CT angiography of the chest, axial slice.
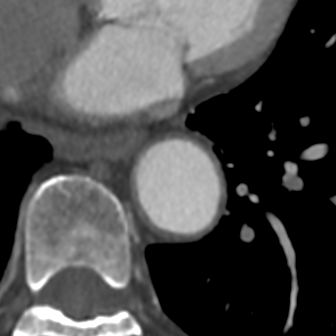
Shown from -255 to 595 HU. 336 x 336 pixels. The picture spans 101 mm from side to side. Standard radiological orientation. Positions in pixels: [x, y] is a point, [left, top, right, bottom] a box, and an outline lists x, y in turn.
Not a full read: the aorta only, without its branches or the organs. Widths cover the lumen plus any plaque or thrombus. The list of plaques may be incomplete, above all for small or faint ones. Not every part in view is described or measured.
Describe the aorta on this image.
[{"segment": "descending thoracic aorta", "location": "[136, 139, 220, 232]", "finding": "not aneurysmal, dissected or narrowed", "size": "measuring 29 by 25 mm", "contrast-filled lumen": "near 350 HU"}]